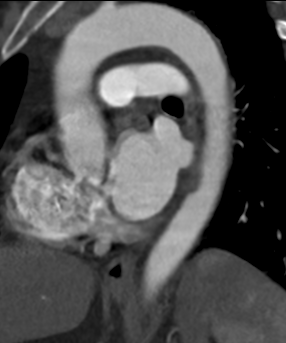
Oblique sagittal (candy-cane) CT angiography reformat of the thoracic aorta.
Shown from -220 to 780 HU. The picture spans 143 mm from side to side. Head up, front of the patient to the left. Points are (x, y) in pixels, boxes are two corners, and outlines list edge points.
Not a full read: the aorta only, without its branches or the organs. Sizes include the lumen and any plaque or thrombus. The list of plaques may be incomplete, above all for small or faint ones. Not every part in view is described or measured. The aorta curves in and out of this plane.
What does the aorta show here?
Aorta from the ascending part to the descending thoracic part outline (105, 1) (180, 12) (209, 35) (225, 69) (227, 134) (217, 194) (190, 248) (151, 295) (151, 252) (201, 184) (207, 103) (195, 74) (169, 48) (139, 44) (115, 51) (94, 67) (86, 87) (111, 155) (102, 165) (68, 165) (56, 66) (68, 34): normal, only partly in this plane.